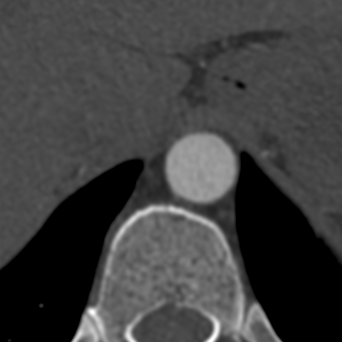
Axial CT angiography image of the aorta.
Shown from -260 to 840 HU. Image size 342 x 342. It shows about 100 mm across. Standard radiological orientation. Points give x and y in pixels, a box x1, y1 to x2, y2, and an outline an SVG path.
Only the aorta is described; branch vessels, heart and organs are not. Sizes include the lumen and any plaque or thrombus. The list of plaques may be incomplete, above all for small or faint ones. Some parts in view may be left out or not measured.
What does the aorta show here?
Aorta x1=166 y1=133 x2=234 y2=201: single lumen, without aneurysm or stenosis, 21 x 20 mm.